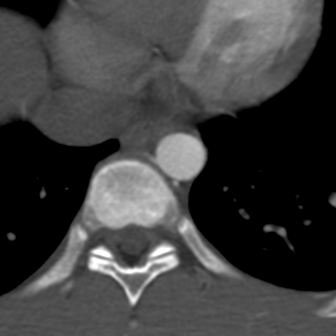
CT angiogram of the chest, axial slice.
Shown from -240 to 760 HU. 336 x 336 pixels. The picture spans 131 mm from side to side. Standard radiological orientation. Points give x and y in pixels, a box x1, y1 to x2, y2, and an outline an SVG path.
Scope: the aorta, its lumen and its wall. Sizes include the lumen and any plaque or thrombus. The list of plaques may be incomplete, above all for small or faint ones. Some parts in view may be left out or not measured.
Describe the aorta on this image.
Descending thoracic aorta: x1=156 y1=133 x2=205 y2=178
- finding: unremarkable
- size: diameter about 19 mm